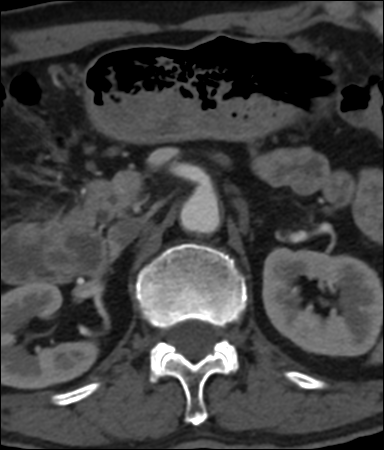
CT angiography of the abdomen, axial slice.
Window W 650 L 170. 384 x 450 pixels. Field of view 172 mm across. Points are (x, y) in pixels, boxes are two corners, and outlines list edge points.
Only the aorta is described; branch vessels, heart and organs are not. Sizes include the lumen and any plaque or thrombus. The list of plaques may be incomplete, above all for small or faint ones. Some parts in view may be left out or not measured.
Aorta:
Abdominal aorta (183, 195)-(216, 230): single lumen, without aneurysm or stenosis, diameter about 16 mm. Patent lumen: about 250 HU.
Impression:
No aneurysm, dissection or stenosis here.